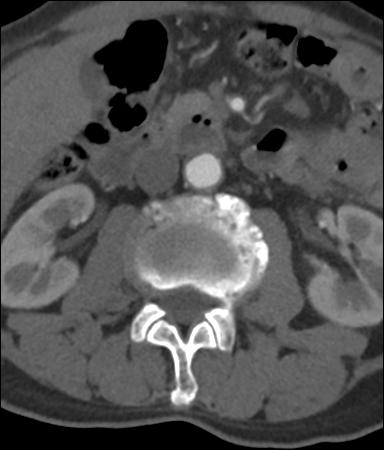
Axial CT angiography image of the abdomen.
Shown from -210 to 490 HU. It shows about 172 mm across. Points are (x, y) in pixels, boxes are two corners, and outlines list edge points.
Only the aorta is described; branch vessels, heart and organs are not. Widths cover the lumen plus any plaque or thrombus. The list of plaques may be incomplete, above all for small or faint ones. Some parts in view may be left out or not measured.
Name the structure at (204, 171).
Contrast-filled lumen of the abdominal aorta.
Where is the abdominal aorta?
(186, 155)-(219, 186).
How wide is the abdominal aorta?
Measuring 16 by 14 mm.
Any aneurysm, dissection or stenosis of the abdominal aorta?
Single lumen, without aneurysm or stenosis.
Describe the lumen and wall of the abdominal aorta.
Contrast-filled lumen: about 300 HU.